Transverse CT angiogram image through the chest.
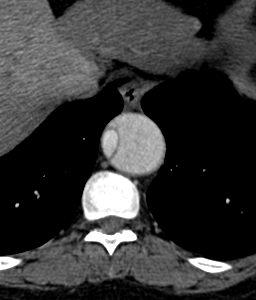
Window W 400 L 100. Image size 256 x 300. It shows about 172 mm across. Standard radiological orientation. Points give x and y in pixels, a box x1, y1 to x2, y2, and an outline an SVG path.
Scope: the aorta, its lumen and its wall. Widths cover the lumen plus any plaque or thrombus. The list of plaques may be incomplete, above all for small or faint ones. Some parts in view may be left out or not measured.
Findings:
Descending aorta x1=102 y1=114 x2=164 y2=173: dissected, with a true and a false lumen, 43 x 39 mm. True lumen: outline M111 121L117 124L118 127L116 129L120 139L117 144V149L107 156L102 146V138L104 132L110 128L108 124Z, on the right side, about 200 HU. False lumen: (x=141, y=146), near 160 HU.
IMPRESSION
Dissection of the descending aorta.